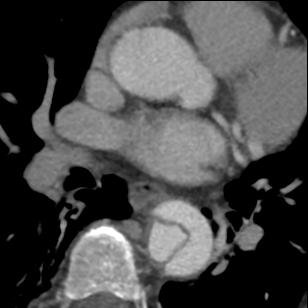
Axial CT angiogram image of the chest.
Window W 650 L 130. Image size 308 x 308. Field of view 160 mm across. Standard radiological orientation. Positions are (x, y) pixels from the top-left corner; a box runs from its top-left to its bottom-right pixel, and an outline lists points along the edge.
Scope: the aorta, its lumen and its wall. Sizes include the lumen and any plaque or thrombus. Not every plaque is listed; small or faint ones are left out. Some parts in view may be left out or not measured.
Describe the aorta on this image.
Ascending aorta outline (151, 28) (159, 28) (173, 34) (186, 45) (193, 60) (208, 75) (208, 95) (198, 103) (187, 105) (177, 92) (140, 93) (126, 88) (117, 79) (113, 72) (113, 56) (116, 49) (130, 32) (143, 32): not aneurysmal, dissected or narrowed, about 34 mm wide, cut at a slant.
Descending thoracic aorta outline (170, 201) (180, 201) (194, 208) (205, 219) (210, 231) (208, 258) (198, 269) (184, 274) (173, 274) (157, 265) (148, 256) (144, 246) (145, 230) (152, 221) (154, 211): dissection, about 36 mm across. True lumen: outline (156, 222) (164, 226) (177, 226) (186, 235) (172, 250) (172, 253) (161, 261) (156, 260) (149, 249) (152, 228), on the right side, about 270 HU. False lumen: outline (170, 201) (180, 201) (194, 208) (205, 219) (210, 231) (208, 258) (198, 269) (184, 274) (168, 272) (166, 265) (191, 240) (191, 231) (180, 222) (163, 218) (154, 211), on the left side, about 270 HU. Non-calcified plaque or thrombus: (148, 231), on the right side, about 110 HU.
The ascending aorta is spared here and on the rest of the scan: Stanford type B.